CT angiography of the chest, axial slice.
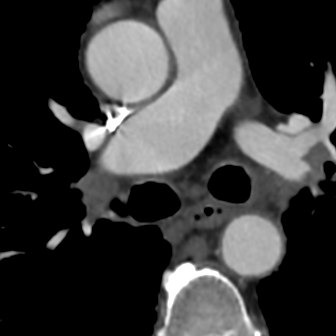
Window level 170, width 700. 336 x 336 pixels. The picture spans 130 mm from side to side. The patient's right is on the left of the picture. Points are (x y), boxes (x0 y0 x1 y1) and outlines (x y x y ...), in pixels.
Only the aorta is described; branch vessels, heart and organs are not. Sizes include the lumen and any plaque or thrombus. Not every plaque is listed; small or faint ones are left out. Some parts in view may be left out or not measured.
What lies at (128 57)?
Patent lumen of the ascending aorta.
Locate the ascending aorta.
Outline (122 21 148 26 160 38 166 55 166 75 162 83 153 93 136 102 126 102 119 95 108 93 90 72 90 44 104 30).
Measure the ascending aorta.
About 31 mm across.
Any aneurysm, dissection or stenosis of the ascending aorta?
Not aneurysmal, dissected or narrowed.
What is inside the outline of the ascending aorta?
Patent lumen: near 320 HU.
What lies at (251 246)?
Patent lumen of the descending aorta.
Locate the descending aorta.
Outline (242 217 263 219 278 234 277 259 262 272 240 273 224 258 227 228).
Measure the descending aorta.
About 22 mm across.
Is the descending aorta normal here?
Single lumen, without aneurysm or stenosis.
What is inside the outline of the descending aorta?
Patent lumen: near 300 HU.